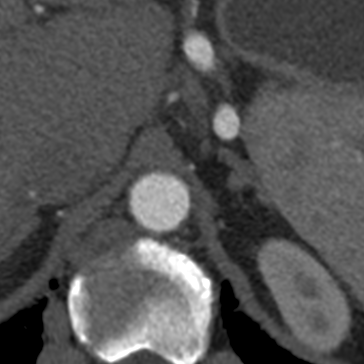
Transverse CT angiography image through the aorta.
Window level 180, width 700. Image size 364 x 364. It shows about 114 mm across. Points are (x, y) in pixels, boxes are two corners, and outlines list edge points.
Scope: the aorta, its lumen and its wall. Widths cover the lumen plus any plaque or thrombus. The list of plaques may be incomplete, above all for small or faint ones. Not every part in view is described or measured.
FINDINGS
Aorta outline (150, 173) (176, 175) (187, 186) (187, 214) (171, 230) (148, 230) (130, 210) (130, 188): single lumen, without aneurysm or stenosis, measuring 19 by 18 mm.
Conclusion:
No aneurysm, dissection or stenosis here.